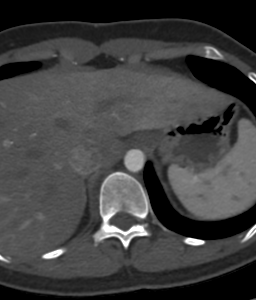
CT angiogram of the aorta, axial slice.
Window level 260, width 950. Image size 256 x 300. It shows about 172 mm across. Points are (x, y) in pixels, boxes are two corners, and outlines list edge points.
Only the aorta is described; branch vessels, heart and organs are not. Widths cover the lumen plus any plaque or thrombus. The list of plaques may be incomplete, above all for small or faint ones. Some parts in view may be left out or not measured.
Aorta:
Aorta (125, 149)-(143, 171): normal, measuring 15 by 13 mm.
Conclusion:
Normal aorta here.